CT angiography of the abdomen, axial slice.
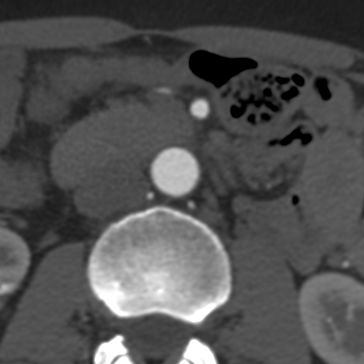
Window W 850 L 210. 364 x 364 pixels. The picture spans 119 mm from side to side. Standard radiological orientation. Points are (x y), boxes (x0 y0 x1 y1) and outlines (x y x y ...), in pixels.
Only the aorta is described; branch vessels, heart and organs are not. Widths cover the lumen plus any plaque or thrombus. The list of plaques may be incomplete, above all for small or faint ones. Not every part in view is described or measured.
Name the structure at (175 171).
Patent lumen of the abdominal aorta.
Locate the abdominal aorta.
(151 148 197 194).
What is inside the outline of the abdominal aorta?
Patent lumen: near 420 HU.
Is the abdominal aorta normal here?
No aneurysm, dissection or stenosis.
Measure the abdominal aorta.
Measuring 16 by 15 mm.